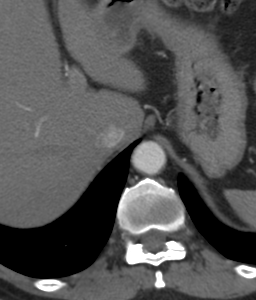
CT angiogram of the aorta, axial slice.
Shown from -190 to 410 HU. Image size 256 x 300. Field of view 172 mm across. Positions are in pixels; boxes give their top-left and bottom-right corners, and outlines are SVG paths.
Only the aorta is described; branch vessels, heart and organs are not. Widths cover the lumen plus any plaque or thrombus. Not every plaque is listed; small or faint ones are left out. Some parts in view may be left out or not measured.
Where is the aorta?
x1=133 y1=142 x2=165 y2=173.
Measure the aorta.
22 x 21 mm.
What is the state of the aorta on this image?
Single lumen, without aneurysm or stenosis.
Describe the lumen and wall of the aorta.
Lumen: near 230 HU.